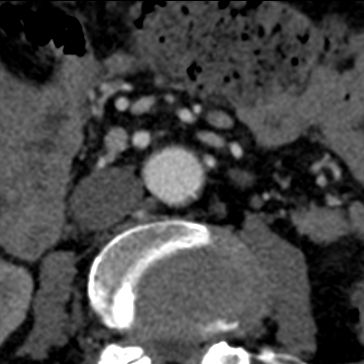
Axial CT angiogram image of the abdomen.
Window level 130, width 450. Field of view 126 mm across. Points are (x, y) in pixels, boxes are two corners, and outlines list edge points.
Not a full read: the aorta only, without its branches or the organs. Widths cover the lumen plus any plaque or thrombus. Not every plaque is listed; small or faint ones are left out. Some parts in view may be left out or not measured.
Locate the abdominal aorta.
(146, 151)-(199, 200).
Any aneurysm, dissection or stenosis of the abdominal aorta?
No aneurysm, dissection or stenosis.
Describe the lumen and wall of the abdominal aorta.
Contrast-filled lumen: near 210 HU.
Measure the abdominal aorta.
About 18 mm across.